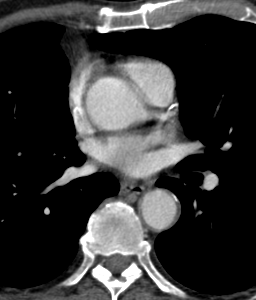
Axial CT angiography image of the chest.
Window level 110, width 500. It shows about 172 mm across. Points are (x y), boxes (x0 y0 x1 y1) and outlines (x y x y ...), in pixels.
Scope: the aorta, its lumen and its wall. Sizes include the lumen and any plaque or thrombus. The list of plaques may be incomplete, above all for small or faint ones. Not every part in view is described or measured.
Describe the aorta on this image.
Proximal ascending aorta: (86 77 147 129)
- finding: borderline calibre; not dissected or narrowed
- size: about 38 mm across
Descending thoracic aorta: (141 186 179 228)
- finding: not aneurysmal, dissected or narrowed
- size: 29 x 26 mm
- lumen: outline (156 190 161 190 170 196 175 205 175 212 172 220 162 228 151 226 145 220 141 207 145 195)
- non-calcified wall material: outline (155 186 165 186 174 192 169 195 161 189 150 192 147 191), along the anterior wall